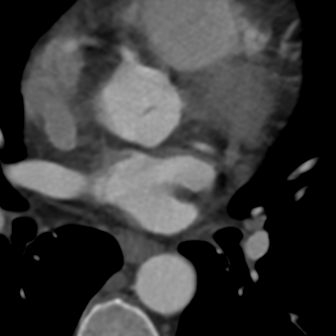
Transverse CT angiography image through the chest.
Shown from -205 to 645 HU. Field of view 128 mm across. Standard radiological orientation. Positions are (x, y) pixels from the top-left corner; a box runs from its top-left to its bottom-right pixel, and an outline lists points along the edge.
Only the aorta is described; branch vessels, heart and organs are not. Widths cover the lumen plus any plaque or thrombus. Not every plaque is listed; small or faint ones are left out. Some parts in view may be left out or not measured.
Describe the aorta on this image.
[{"segment": "proximal ascending aorta", "location": "(102, 61)-(180, 144)", "finding": "no aneurysm, dissection or stenosis", "size": "diameter about 30 mm"},
{"segment": "descending thoracic aorta", "location": "(137, 256)-(192, 313)", "finding": "not aneurysmal, dissected or narrowed", "size": "22 x 21 mm"}]